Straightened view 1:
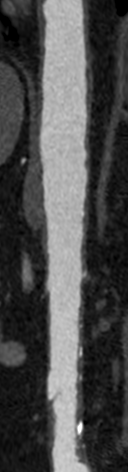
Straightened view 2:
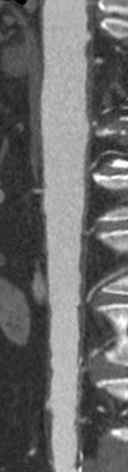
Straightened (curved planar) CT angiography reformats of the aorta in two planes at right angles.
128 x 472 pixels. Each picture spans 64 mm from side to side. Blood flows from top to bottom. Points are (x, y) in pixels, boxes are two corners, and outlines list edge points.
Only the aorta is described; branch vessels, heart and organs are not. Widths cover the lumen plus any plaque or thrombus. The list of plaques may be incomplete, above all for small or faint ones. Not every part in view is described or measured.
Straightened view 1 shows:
Aorta from the descending thoracic part to the abdominal part (42, 0)-(86, 471): single lumen, without aneurysm or stenosis, up to about 21 mm wide on this picture.
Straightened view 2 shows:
Aorta from the descending thoracic part to the abdominal part (42, 0)-(88, 471): no aneurysm, dissection or stenosis, greatest width here about 22 mm. Calcified plaque: (80, 470).
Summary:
No aneurysm, dissection or stenosis here. Aortic wall calcification.